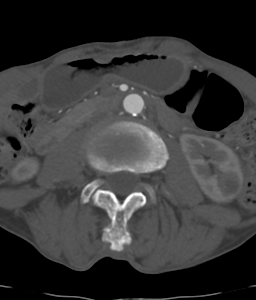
CT angiogram of the abdomen, axial slice.
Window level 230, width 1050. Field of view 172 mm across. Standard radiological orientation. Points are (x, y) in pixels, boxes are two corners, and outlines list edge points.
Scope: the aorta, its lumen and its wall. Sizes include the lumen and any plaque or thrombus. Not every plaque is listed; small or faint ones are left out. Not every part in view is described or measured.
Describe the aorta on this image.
Abdominal aorta (124, 94)-(143, 114): not aneurysmal, dissected or narrowed, about 14 mm across. Patent lumen: near 420 HU. Wall calcification: (134, 114), on the posterior side.